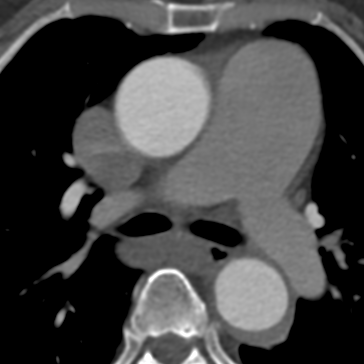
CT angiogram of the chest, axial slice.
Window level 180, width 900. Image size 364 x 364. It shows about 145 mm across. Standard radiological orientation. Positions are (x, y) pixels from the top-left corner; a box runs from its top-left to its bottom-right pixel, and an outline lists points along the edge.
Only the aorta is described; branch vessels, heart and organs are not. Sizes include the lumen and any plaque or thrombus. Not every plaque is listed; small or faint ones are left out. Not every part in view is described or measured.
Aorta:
Ascending aorta (116, 58)-(209, 156): borderline calibre; not dissected or narrowed, diameter about 39 mm.
Descending aorta (215, 259)-(293, 340): wider than usual, about 32 mm across. Patent lumen: near 340 HU. Non-calcified plaque or thrombus: (267, 333), along the left posterior wall, about 90 HU.
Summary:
Borderline calibre of the ascending aorta. Mild dilatation of the descending aorta. Atherosclerosis, with non-calcified plaque or thrombus.